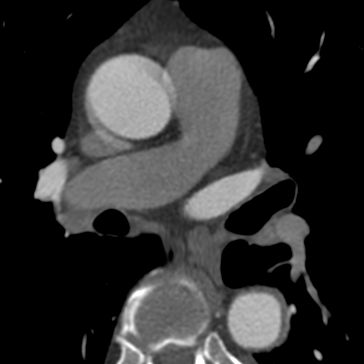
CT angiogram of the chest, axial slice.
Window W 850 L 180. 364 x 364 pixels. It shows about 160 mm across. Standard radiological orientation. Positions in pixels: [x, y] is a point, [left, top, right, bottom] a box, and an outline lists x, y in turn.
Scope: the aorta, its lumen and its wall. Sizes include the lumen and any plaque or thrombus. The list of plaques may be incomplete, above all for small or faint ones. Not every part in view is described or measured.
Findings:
Proximal ascending aorta [90, 56, 169, 136]: borderline in width, below aneurysm size; no dissection or stenosis, diameter about 36 mm. Lumen: near 340 HU.
Descending aorta [230, 288, 284, 346]: not aneurysmal, dissected or narrowed, diameter about 25 mm.
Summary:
Borderline calibre of the proximal ascending aorta.